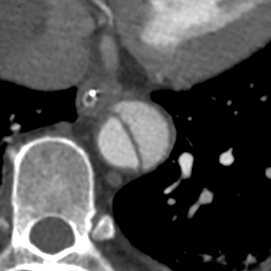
Transverse CT angiography image through the chest.
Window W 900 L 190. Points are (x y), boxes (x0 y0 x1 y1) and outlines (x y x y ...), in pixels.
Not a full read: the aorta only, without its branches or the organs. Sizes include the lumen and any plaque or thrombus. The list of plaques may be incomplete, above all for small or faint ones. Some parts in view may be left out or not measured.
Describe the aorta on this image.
Descending aorta: (99 102 167 167)
- finding: dissection
- true lumen: outline (108 118 119 119 135 151 137 167 115 165 101 153 99 132), along the right posterior wall, near 410 HU
- false lumen: outline (120 102 142 102 167 125 165 153 153 165 143 165 140 145 133 139 129 125 115 112 115 104), on the left anterior side, about 360 HU